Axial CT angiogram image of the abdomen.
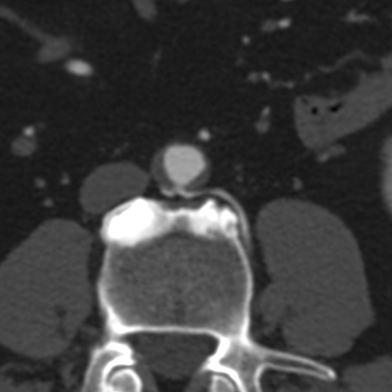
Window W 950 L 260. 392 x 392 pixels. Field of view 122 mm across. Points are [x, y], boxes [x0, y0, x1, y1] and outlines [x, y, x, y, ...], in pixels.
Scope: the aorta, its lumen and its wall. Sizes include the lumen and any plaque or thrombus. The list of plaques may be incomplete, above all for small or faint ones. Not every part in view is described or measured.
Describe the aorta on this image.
[{"segment": "abdominal aorta", "location": "outline [170, 142, 194, 147, 205, 158, 207, 176, 196, 189, 179, 191, 159, 178, 157, 153]", "finding": "single lumen, without aneurysm or stenosis", "size": "measuring 17 by 15 mm", "lumen": "outline [175, 144, 194, 147, 205, 162, 205, 167, 183, 187, 174, 186, 163, 165, 163, 154], about 380 HU", "non-calcified wall material": "[198, 181], on the left posterior side"}]